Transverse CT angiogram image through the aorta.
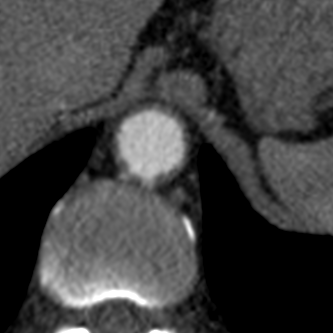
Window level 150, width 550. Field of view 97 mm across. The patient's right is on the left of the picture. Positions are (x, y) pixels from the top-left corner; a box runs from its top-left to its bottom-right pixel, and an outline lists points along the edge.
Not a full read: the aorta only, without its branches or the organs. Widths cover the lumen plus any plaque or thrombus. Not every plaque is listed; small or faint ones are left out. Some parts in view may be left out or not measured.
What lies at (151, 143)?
Lumen of the aorta.
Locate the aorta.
Outline (136, 105) (164, 105) (185, 126) (185, 159) (160, 184) (136, 182) (113, 159) (115, 128).
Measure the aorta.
About 23 mm across.
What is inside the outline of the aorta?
Lumen: outline (145, 112) (173, 119) (181, 131) (183, 147) (181, 158) (150, 180) (131, 172) (119, 147) (122, 126). Non-calcified wall material: (120, 161), on the right posterior side; outline (136, 105) (164, 105) (175, 116) (145, 111) (126, 118) (125, 114), along the anterior wall; (161, 177), on the left posterior side.
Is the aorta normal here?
No aneurysm, dissection or stenosis.